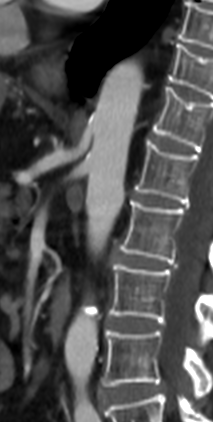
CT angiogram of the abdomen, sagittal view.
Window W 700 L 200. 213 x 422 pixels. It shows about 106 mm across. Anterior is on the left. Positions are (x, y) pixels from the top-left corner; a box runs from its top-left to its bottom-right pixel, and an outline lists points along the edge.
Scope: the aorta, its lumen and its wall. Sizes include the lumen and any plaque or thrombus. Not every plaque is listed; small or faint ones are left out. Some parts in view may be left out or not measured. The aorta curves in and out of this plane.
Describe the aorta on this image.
Aorta from the diaphragm to the abdominal part outline (120, 65) (135, 65) (140, 75) (141, 86) (125, 153) (121, 180) (123, 200) (102, 244) (92, 244) (90, 217) (86, 203) (89, 188) (89, 175) (86, 171) (87, 156) (94, 144) (90, 125) (94, 112) (97, 111) (106, 80) (110, 73): no aneurysm, dissection or stenosis, up to about 20 mm wide on this picture.
Abdominal aorta outline (82, 307) (94, 307) (97, 312) (93, 317) (97, 349) (84, 383) (76, 384) (75, 377) (67, 363) (66, 342) (69, 329) (81, 313): not aneurysmal, dissected or narrowed, up to about 15 mm wide on this picture. Calcified plaque: (92, 310).